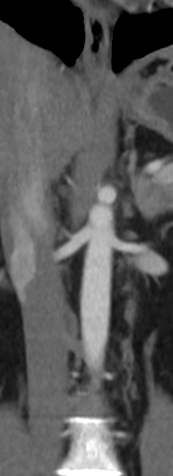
Coronal CT angiogram reformat of the abdominal aorta.
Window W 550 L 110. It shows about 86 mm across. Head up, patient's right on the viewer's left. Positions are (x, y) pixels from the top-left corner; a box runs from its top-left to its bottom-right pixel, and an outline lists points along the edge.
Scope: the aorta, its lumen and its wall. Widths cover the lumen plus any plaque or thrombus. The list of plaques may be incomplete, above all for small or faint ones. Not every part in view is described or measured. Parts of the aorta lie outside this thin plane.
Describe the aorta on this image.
Abdominal aorta: (81, 205)-(118, 360)
- finding: normal
- size: only partly in this plane